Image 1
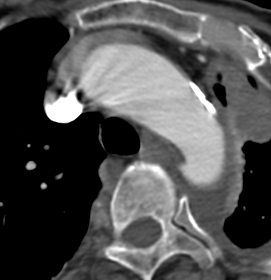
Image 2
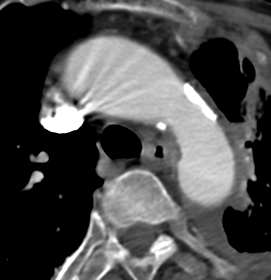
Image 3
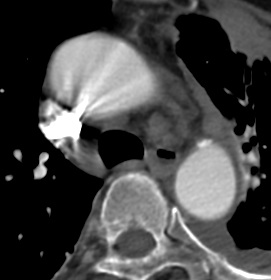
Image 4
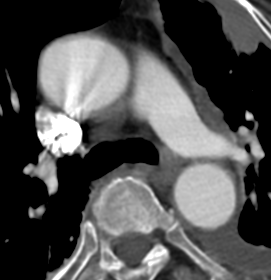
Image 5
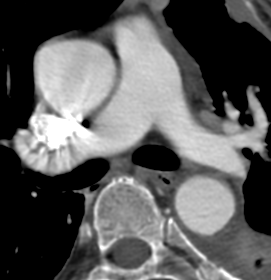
Consecutive axial CT angiogram images running from head to feet.
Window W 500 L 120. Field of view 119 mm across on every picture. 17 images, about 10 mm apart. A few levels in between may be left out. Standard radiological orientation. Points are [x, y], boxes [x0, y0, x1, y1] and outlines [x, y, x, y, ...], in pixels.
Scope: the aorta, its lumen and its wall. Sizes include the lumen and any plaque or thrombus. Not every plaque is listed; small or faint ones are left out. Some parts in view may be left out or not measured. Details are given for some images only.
Image 3. Ascending aorta outline [89, 34, 124, 41, 141, 58, 155, 78, 155, 91, 145, 102, 121, 109, 106, 117, 94, 117, 78, 114, 65, 99, 58, 97, 51, 79, 55, 54, 67, 41]: borderline in width, below aneurysm size; no dissection or stenosis, short axis about 35 mm (oblique cut). Descending thoracic aorta outline [201, 142, 219, 145, 230, 158, 233, 167, 236, 192, 230, 207, 219, 218, 198, 218, 179, 202, 174, 191, 177, 169]: single lumen, without aneurysm or stenosis, short axis about 27 mm (oblique cut).
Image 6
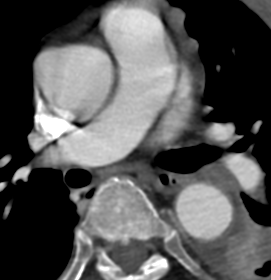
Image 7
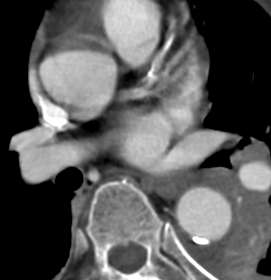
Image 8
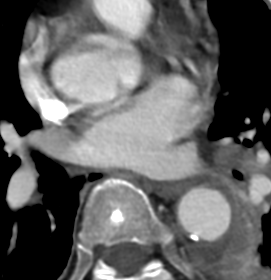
Image 6. Ascending aorta outline [69, 46, 99, 48, 108, 56, 112, 66, 112, 82, 103, 103, 98, 108, 79, 112, 74, 117, 68, 117, 57, 108, 48, 99, 37, 80, 38, 60, 51, 49]: no aneurysm, dissection or stenosis, about 32 mm across. Descending thoracic aorta outline [191, 184, 211, 185, 230, 202, 230, 222, 213, 239, 195, 238, 179, 224, 176, 200, 179, 193]: no aneurysm, dissection or stenosis, diameter about 25 mm.
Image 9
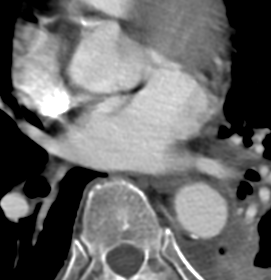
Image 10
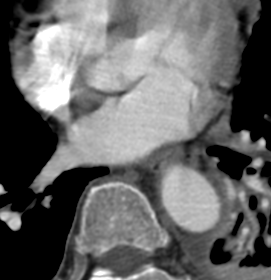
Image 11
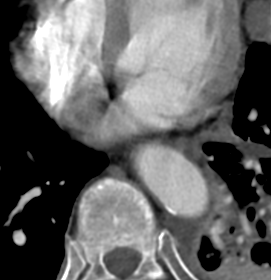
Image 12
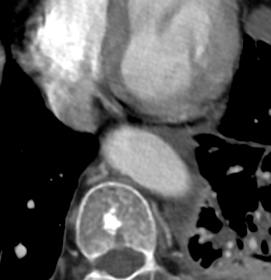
Image 9. Descending thoracic aorta outline [193, 182, 208, 182, 218, 187, 228, 202, 228, 218, 224, 227, 209, 238, 192, 238, 177, 226, 173, 218, 173, 202, 177, 192]: single lumen, without aneurysm or stenosis, about 25 mm across.
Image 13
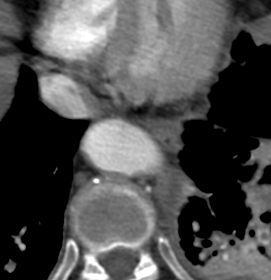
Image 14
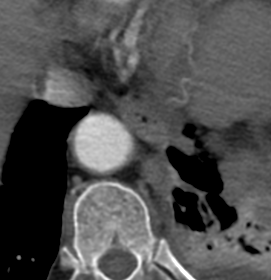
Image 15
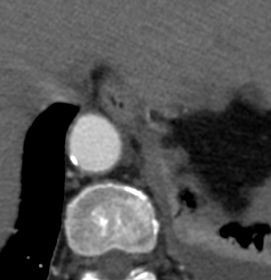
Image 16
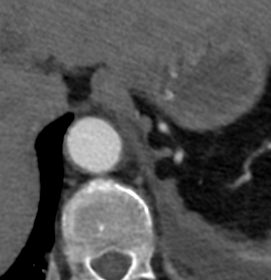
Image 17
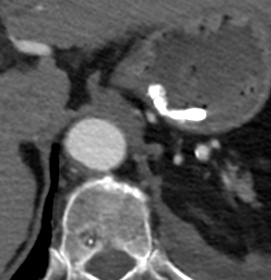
Image 16. Aorta outline [89, 115, 102, 115, 112, 119, 123, 133, 123, 155, 112, 169, 103, 173, 89, 173, 78, 169, 66, 150, 66, 138, 70, 128, 79, 119]: not aneurysmal, dissected or narrowed, diameter about 26 mm. Non-calcified plaque or thrombus: [117, 128], on the left anterior side.
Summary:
Borderline calibre of the ascending aorta, seen from images 3 to 5. No dissection or stenosis on these images. Atherosclerosis, with calcified plaque and non-calcified plaque or thrombus.